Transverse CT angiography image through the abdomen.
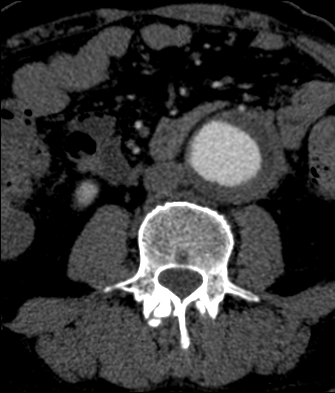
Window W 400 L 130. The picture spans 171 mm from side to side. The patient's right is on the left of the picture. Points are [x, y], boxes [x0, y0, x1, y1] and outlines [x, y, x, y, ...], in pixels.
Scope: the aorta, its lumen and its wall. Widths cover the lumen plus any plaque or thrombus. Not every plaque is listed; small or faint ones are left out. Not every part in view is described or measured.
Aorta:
Abdominal aorta outline [227, 110, 245, 111, 261, 118, 274, 130, 281, 142, 283, 155, 281, 175, 268, 194, 253, 202, 219, 201, 200, 190, 187, 170, 186, 147, 191, 134, 210, 115]: aneurysmal dilatation, 51 x 48 mm. Contrast-filled lumen: outline [212, 121, 229, 124, 243, 131, 254, 141, 260, 155, 260, 162, 253, 176, 235, 185, 225, 185, 215, 180, 207, 180, 191, 165, 189, 160, 193, 147, 191, 144, 199, 131]. Non-calcified plaque or thrombus: [271, 163], nearly circumferential.
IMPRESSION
Aneurysm of the abdominal aorta. Non-calcified plaque or thrombus.